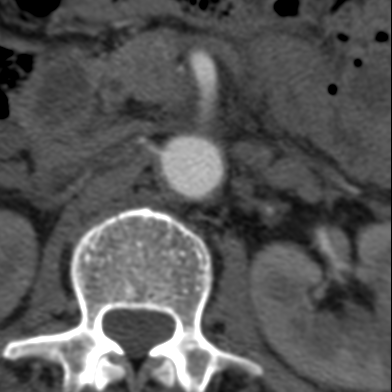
Axial CT angiogram image of the abdomen.
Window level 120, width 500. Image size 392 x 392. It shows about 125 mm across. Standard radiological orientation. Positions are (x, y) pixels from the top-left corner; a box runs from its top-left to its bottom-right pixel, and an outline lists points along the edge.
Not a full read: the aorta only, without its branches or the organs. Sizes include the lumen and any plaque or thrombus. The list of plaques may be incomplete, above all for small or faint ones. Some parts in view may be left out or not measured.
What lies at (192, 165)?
Contrast-filled lumen of the abdominal aorta.
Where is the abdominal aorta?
Outline (176, 137) (202, 137) (219, 150) (221, 179) (201, 197) (179, 193) (161, 171) (161, 152).
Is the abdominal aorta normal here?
No aneurysm, dissection or stenosis.
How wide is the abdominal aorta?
21 x 19 mm.
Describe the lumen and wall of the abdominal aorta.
Contrast-filled lumen: about 220 HU.